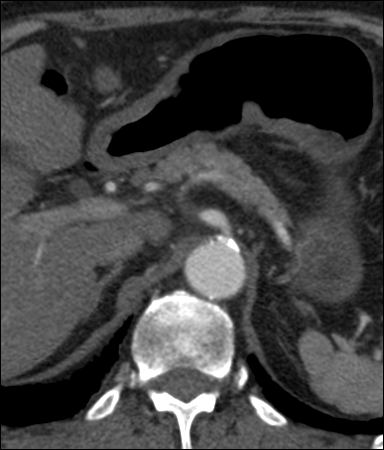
Axial CT angiogram image of the aorta.
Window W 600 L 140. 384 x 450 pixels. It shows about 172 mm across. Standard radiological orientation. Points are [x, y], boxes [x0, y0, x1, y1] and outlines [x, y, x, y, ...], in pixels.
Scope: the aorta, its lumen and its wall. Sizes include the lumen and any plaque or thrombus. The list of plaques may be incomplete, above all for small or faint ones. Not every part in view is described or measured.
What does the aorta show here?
Aorta [186, 237, 243, 297]: single lumen, without aneurysm or stenosis, diameter about 26 mm. Calcified plaque: [232, 244], on the left anterior side.